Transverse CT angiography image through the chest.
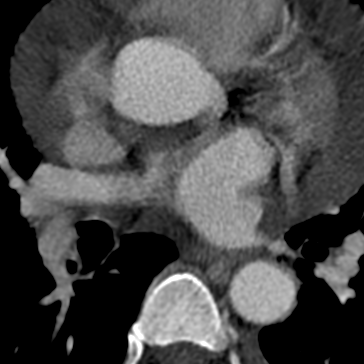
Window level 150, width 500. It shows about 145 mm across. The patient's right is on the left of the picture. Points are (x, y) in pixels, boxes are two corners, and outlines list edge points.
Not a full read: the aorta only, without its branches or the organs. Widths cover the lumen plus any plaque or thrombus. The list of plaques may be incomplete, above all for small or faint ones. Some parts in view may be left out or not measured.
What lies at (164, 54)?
Lumen of the proximal ascending aorta.
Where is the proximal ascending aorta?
(145, 57).
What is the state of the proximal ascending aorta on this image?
No dissection or stenosis seen.
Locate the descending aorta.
(231, 262)-(294, 322).
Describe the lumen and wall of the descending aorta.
Lumen: near 240 HU.
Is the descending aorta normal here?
Not aneurysmal, dissected or narrowed.
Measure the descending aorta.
About 25 mm across.